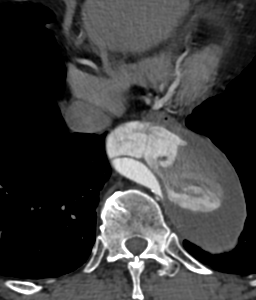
CT angiogram of the chest, axial slice.
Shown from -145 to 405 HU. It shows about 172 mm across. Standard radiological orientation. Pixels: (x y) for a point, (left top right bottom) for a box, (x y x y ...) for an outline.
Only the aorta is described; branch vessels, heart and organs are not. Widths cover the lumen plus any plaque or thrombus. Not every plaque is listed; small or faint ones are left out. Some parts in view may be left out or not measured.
FINDINGS
Descending thoracic aorta outline (130 122 173 125 190 129 205 137 223 154 237 176 239 191 244 202 241 232 230 247 211 252 183 237 175 227 163 201 149 187 121 174 114 167 107 152 107 138 115 129): dissected and aneurysmal, seen along its length, about 52 mm in width. True lumen: outline (118 157 132 158 145 165 157 180 162 196 156 193 155 188 150 188 121 174 112 163 112 160). False lumen: outline (130 122 148 123 148 127 144 131 148 135 147 162 143 156 138 158 121 154 117 157 110 158 108 155 108 136 118 127); outline (151 126 162 127 185 142 185 144 179 144 177 146 176 155 171 164 164 167 158 163 156 170 150 167); outline (168 188 175 193 184 193 195 198 202 198 204 194 209 197 209 194 212 193 215 195 213 198 216 197 219 200 219 205 211 210 193 210 183 207 168 197). Non-calcified plaque or thrombus: (164 158); (205 168).
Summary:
Aneurysm with dissection of the descending thoracic aorta.